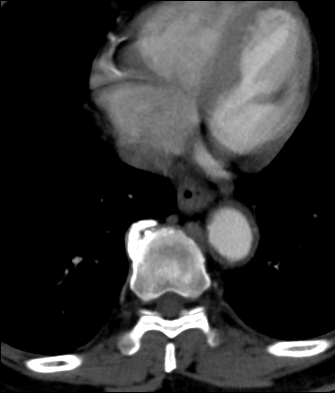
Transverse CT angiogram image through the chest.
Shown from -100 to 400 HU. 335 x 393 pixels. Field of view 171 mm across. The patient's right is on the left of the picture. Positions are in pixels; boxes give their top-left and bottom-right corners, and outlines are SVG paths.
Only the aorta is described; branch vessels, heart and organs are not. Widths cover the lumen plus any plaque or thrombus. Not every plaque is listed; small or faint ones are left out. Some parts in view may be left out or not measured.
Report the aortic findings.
Descending thoracic aorta: outline M226 208H238L248 212L258 228L256 248L248 257L239 261H225L216 257L208 248L206 241V224L216 212Z
- finding: single lumen, without aneurysm or stenosis
- size: 28 x 27 mm
- patent lumen: outline M225 210H234L240 214L251 232L247 253L239 258L228 257L210 242L208 226L214 221L217 214Z, about 240 HU
- non-calcified wall material: outline M208 242L229 260L225 261L216 257L208 247Z, on the right posterior side; outline M237 208L248 212L258 228L256 248L248 257L246 254L250 247L252 232L245 218L236 211Z, on the left side